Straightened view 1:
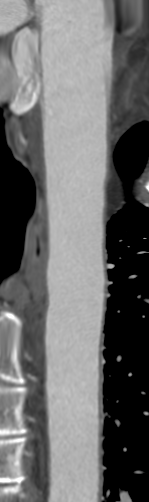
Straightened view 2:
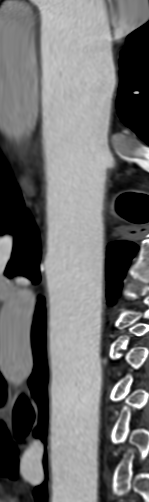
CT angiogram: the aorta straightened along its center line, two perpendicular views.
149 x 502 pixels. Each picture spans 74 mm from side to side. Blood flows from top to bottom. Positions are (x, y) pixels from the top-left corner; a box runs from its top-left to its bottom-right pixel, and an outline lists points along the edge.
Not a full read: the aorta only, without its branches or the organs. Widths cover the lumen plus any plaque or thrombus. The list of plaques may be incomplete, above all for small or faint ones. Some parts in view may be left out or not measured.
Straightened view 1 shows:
Aorta from the ascending part to the descending thoracic part (35, 0)-(112, 501): slightly wide in the ascending part (borderline), with no dissection or stenosis, up to about 35 mm wide on this picture.
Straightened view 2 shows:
Aorta from the ascending part to the descending thoracic part (31, 0)-(115, 501): slightly wide in the ascending part (borderline), with no dissection or stenosis, up to about 36 mm wide on this picture.
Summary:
Borderline calibre of the ascending aorta.